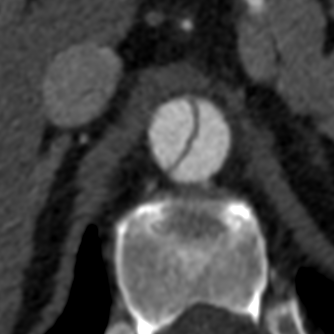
Axial CT angiography image of the aorta.
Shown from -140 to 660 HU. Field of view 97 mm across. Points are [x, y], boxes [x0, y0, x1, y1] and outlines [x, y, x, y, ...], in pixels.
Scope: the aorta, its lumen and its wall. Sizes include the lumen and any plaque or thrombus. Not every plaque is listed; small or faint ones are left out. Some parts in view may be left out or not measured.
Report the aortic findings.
Aorta [149, 98, 231, 182]: dissection, diameter about 25 mm. True lumen: [173, 126], along the right anterior wall, near 400 HU. False lumen: outline [200, 104, 206, 104, 211, 111, 217, 108, 224, 115, 231, 144, 226, 158, 204, 182, 177, 182, 169, 172, 202, 126], along the left posterior wall, about 390 HU.